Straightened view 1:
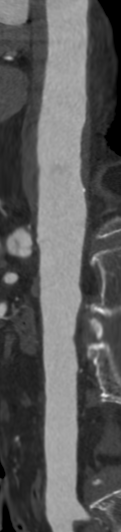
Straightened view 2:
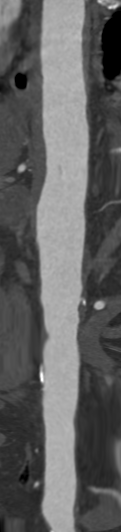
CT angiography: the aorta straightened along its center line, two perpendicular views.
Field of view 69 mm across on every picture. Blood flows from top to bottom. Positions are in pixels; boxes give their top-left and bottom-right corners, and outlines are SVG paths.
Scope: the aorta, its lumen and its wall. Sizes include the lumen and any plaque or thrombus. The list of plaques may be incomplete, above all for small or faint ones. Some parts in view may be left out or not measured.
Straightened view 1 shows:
Aorta from the descending thoracic part to the abdominal part x1=30 y1=0 x2=90 y2=531: wider than usual, greatest width here about 33 mm. Non-calcified wall material: outline M31 0H45L47 25L43 88L36 127V172L31 158L34 150L30 146L35 100L32 98L34 66L31 57L34 38L31 35L34 19L31 16Z; outline M86 120L90 126V140L87 145L89 148L87 161L89 167L86 176L88 183L83 185L80 154L82 150V130Z.
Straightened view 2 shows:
Aorta from the descending thoracic part to the abdominal part x1=29 y1=0 x2=90 y2=531: mildly dilated, greatest width here about 33 mm. Non-calcified wall material: (x=35, y=41); (x=86, y=44). Calcified plaque: (x=42, y=379).
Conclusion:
Mild dilatation of the descending aorta and abdominal aorta. Atherosclerosis, with calcified and non-calcified wall material.